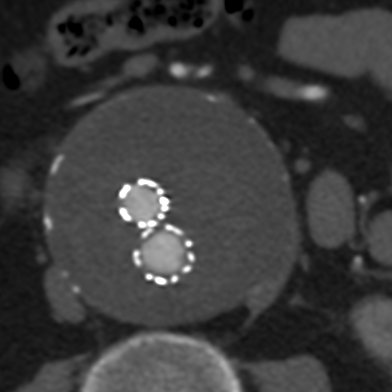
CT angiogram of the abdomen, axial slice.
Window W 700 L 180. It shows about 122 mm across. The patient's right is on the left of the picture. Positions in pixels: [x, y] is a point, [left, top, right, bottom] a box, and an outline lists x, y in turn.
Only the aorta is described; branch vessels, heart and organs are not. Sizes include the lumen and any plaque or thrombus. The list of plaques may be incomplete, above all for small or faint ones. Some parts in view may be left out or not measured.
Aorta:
Abdominal aorta [46, 86, 293, 323]: aneurysm, about 75 mm across. Contrast-filled lumen: outline [136, 186, 157, 197, 151, 219, 139, 221, 135, 217, 137, 212, 129, 196]; outline [160, 233, 172, 233, 185, 248, 184, 264, 172, 273, 161, 269, 158, 272, 143, 262, 145, 247], on the posterior side. Non-calcified plaque or thrombus: [224, 185], around most of the circumference, about 20 HU. Bright stent struts ring the lumen.
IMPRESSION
Aneurysm of the abdominal aorta. Non-calcified plaque or thrombus.